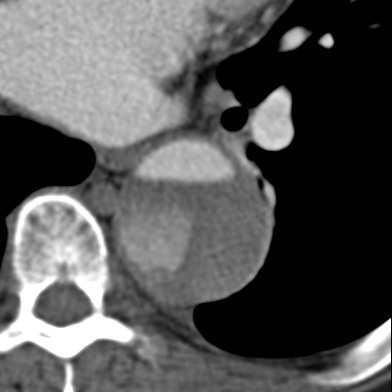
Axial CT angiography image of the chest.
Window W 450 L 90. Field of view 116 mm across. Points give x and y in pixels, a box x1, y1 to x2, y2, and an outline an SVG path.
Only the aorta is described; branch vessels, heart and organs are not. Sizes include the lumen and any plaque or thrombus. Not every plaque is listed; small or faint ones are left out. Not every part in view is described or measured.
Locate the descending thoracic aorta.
x1=120 y1=140 x2=266 y2=300.
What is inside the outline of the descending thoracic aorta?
True lumen: outline M175 140H204L221 152L234 173L227 180L207 182L155 180L136 174L143 158Z, on the anterior side, about 180 HU. False lumen: outline M131 225H139L147 233L167 225L181 229L187 243L176 267L170 270L152 266L150 271H143L141 262L130 259L120 232Z, on the right posterior side, near 120 HU. Non-calcified plaque or thrombus: outline M237 170L253 184L266 220L253 270L236 287L200 300L150 287L139 274L177 267L190 222L159 214L151 226L138 214L135 224L121 228L133 184L139 179L227 181Z.
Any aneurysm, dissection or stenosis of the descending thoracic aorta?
Dissection.
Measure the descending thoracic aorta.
48 x 42 mm.